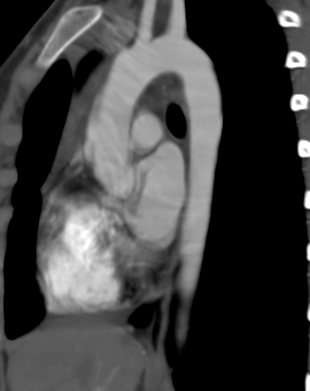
Oblique sagittal (candy-cane) CT angiography reformat of the thoracic aorta.
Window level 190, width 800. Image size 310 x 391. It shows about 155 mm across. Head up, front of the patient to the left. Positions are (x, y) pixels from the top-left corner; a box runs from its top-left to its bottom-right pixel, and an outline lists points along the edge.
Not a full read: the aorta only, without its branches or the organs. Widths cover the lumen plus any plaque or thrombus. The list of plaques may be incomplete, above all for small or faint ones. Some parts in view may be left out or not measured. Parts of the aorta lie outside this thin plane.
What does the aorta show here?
Aorta from the ascending part to the descending thoracic part: outline (179, 31) (207, 57) (220, 119) (207, 220) (190, 288) (182, 269) (189, 263) (183, 246) (191, 199) (192, 132) (182, 75) (163, 70) (142, 87) (130, 109) (126, 156) (93, 156) (88, 144) (89, 123) (98, 118) (120, 52) (131, 49) (139, 39) (155, 41)
- finding: no aneurysm, dissection or stenosis
- size: greatest width here about 20 mm